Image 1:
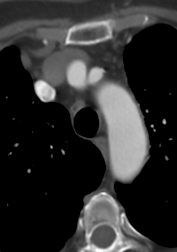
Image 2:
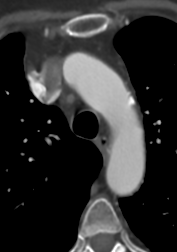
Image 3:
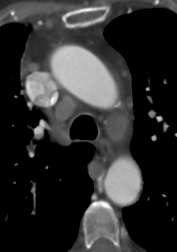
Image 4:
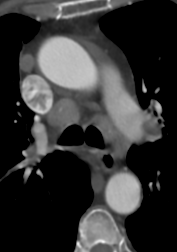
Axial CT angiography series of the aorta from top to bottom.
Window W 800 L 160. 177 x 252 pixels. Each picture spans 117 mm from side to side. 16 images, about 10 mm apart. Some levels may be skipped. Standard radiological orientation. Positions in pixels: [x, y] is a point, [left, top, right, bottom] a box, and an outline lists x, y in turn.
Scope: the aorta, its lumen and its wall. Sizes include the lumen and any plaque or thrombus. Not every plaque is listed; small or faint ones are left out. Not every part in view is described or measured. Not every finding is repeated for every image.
Image 2. Aortic arch outline [76, 53, 91, 56, 109, 67, 134, 98, 134, 103, 131, 108, 134, 113, 135, 122, 141, 130, 142, 169, 138, 182, 130, 191, 119, 192, 111, 186, 108, 178, 112, 149, 118, 134, 118, 126, 95, 109, 65, 78, 64, 63, 71, 55]: no aneurysm, dissection or stenosis, cut lengthwise, about 26 mm wide. Calcified plaque: [131, 101].
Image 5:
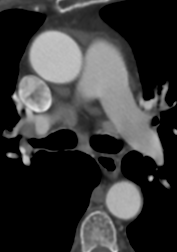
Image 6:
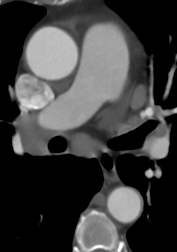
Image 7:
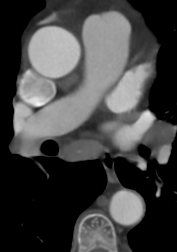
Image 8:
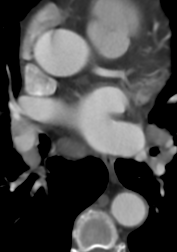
Image 6. Proximal ascending aorta [26, 27, 76, 78]: no aneurysm, dissection or stenosis, measuring 34 by 33 mm. Descending thoracic aorta [109, 189, 139, 220]: no aneurysm, dissection or stenosis, measuring 22 by 20 mm.
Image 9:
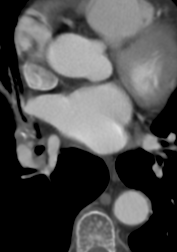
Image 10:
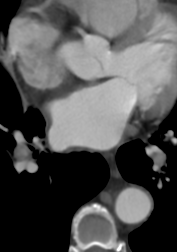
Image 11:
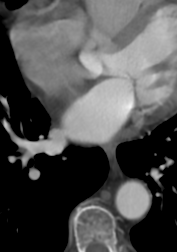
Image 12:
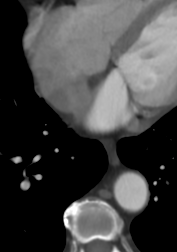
Image 9. Descending thoracic aorta [115, 191, 147, 224]: no aneurysm, dissection or stenosis, diameter about 22 mm.
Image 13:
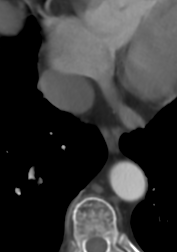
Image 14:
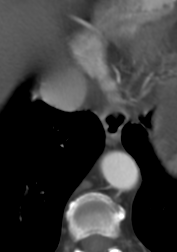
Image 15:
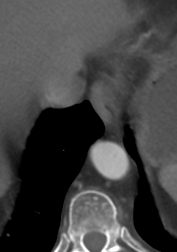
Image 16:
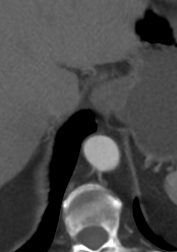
Image 13. Descending thoracic aorta [112, 164, 143, 199]: not aneurysmal, dissected or narrowed, about 20 mm wide, cut at a slant.
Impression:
In the parts described, no dissection or stenosis on these images. Atherosclerosis, with aortic wall calcification.